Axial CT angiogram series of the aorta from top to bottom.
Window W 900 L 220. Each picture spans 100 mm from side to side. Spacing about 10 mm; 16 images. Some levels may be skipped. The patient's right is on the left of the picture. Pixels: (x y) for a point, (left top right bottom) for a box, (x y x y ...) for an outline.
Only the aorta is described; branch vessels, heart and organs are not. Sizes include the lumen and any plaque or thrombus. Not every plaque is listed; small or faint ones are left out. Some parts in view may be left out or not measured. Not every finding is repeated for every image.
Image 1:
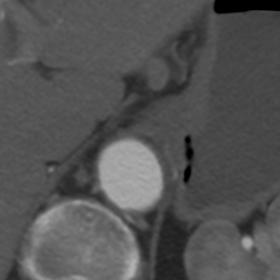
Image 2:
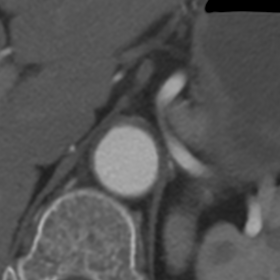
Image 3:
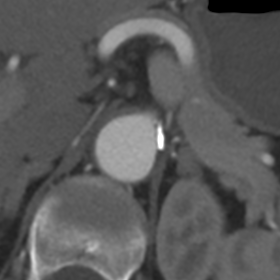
Image 3. Aorta (92 108 168 184): mild dilatation, 27 x 27 mm. Patent lumen: (126 148). Non-calcified plaque or thrombus: (125 112), on the right anterior side; (158 161), on the left posterior side. Calcified plaque: (160 140), along the left anterior wall.
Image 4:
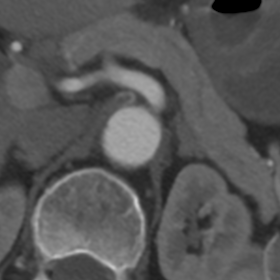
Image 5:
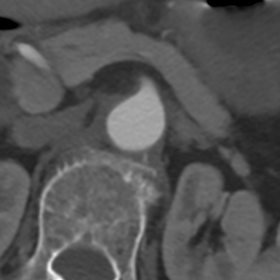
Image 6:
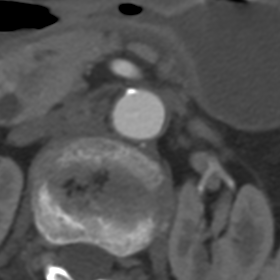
Image 6. Abdominal aorta (115 89 162 137): not aneurysmal, dissected or narrowed, about 18 mm across. Calcified plaque: (131 91), on the right anterior side.
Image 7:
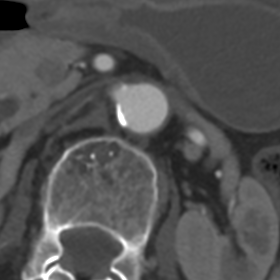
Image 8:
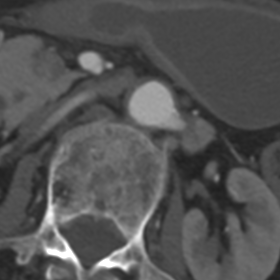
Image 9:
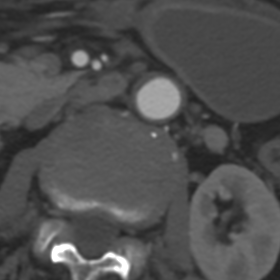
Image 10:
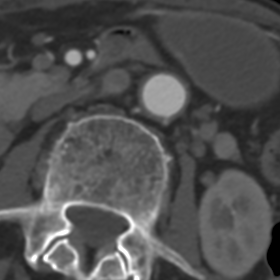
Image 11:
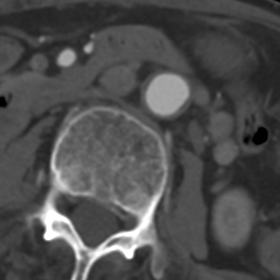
Image 7. Abdominal aorta (118 86 166 130): not aneurysmal, dissected or narrowed, diameter about 17 mm. Calcified plaque: (121 118), on the right posterior side.
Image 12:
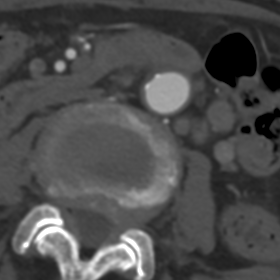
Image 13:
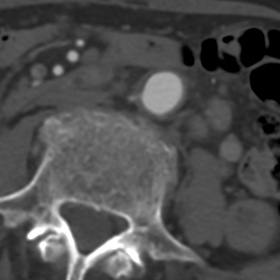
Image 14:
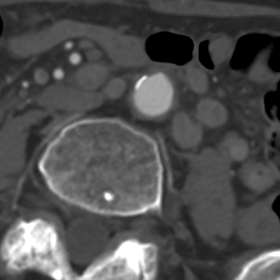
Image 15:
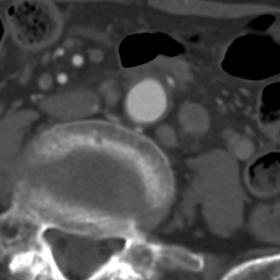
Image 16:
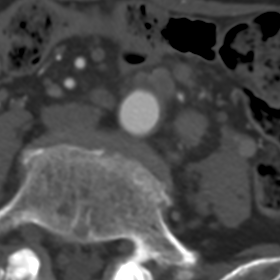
Image 13. Abdominal aorta (143 74 179 111): not aneurysmal, dissected or narrowed, measuring 15 by 12 mm.
Impression:
Mild dilatation of the aorta, seen from images 2 to 3. No dissection or stenosis on these images. Atherosclerosis, with calcified and non-calcified wall material.